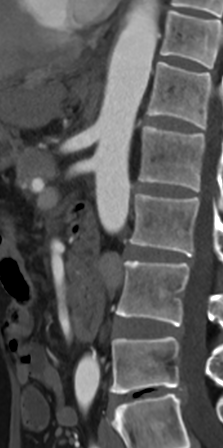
Sagittal CT angiogram reformat of the abdominal aorta.
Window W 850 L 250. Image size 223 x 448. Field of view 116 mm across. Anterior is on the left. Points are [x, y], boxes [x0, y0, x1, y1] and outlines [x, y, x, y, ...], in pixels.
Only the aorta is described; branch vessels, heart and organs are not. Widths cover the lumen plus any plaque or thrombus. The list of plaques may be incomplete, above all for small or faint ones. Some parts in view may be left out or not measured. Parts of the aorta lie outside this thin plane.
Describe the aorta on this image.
Aorta from the descending thoracic part to the abdominal part outline [143, 0, 156, 3, 158, 36, 129, 140, 126, 160, 128, 212, 120, 228, 109, 231, 101, 222, 96, 199, 94, 155, 99, 143, 92, 140, 92, 125, 98, 120, 103, 105, 109, 66, 118, 37, 127, 24, 127, 15]: single lumen, without aneurysm or stenosis, up to about 21 mm wide on this picture.
Abdominal aorta [74, 355, 99, 405]: no aneurysm, dissection or stenosis, greatest width here about 12 mm.